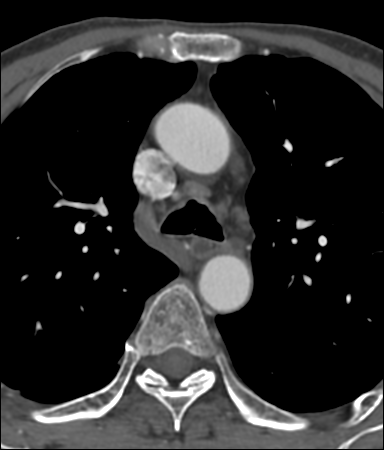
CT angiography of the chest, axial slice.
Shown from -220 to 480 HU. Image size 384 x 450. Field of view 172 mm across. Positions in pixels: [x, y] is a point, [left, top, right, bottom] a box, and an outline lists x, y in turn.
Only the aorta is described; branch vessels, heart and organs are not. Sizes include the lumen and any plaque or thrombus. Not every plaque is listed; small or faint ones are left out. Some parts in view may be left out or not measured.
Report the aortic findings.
[{"segment": "ascending aorta", "location": "[156, 105, 228, 171]", "finding": "not aneurysmal, dissected or narrowed", "size": "short axis about 27 mm (oblique cut)", "lumen": "near 290 HU"},
{"segment": "descending aorta", "location": "[201, 257, 248, 309]", "finding": "no aneurysm, dissection or stenosis", "size": "measuring 24 by 21 mm"}]